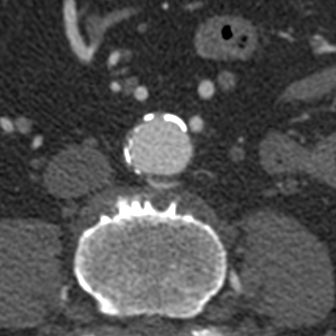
CT angiography of the abdomen, axial slice.
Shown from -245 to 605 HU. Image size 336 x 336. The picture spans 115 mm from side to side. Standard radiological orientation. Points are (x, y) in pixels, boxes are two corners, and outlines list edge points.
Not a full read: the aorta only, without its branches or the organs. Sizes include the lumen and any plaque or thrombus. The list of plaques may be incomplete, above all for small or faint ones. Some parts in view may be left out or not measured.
Findings:
Abdominal aorta (125, 110)-(193, 180): not aneurysmal, dissected or narrowed, 24 x 24 mm. Contrast-filled lumen: outline (158, 117) (178, 124) (187, 133) (191, 146) (191, 155) (185, 165) (172, 174) (146, 172) (140, 164) (131, 164) (137, 152) (133, 147) (133, 133) (147, 120), near 310 HU. Wall calcification: (127, 155), along the right wall; (131, 140), on the right side; (149, 117), along the anterior wall; (169, 117), on the left anterior side.
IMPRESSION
No aneurysm, dissection or stenosis here. Aortic wall calcification.